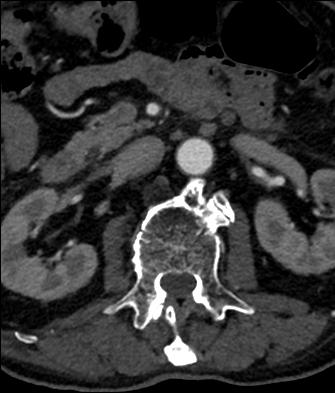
CT angiography of the abdomen, axial slice.
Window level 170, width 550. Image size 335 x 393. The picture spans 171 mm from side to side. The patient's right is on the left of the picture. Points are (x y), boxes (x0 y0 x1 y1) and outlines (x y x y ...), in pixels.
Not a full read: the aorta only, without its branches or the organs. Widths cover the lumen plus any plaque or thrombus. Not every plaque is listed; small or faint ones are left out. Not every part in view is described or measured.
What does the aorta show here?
[{"segment": "abdominal aorta", "location": "outline (190 136 203 136 215 148 214 168 203 176 190 176 177 163 177 149)", "finding": "single lumen, without aneurysm or stenosis", "size": "measuring 22 by 20 mm", "contrast-filled lumen": "(195 156), near 290 HU"}]